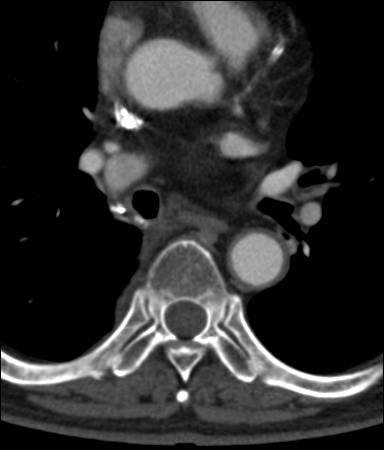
Transverse CT angiography image through the chest.
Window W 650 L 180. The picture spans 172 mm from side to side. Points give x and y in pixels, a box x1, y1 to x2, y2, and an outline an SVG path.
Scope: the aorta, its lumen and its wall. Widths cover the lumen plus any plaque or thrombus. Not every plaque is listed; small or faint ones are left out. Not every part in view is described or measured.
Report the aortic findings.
Proximal ascending aorta: x1=125 y1=39 x2=221 y2=108
- finding: no aneurysm, dissection or stenosis
- size: short axis about 30 mm (oblique cut)
- patent lumen: near 260 HU
Descending aorta: x1=225 y1=227 x2=288 y2=290
- finding: single lumen, without aneurysm or stenosis
- size: about 29 mm across
- patent lumen: outline M250 233L266 234L279 244L282 252V263L276 277L259 285H252L240 279L231 263L233 247Z
- non-calcified plaque or thrombus: (x=259, y=230), around most of the circumference